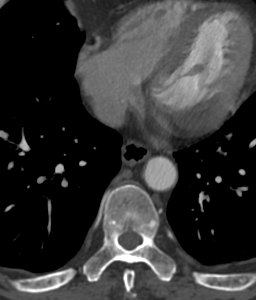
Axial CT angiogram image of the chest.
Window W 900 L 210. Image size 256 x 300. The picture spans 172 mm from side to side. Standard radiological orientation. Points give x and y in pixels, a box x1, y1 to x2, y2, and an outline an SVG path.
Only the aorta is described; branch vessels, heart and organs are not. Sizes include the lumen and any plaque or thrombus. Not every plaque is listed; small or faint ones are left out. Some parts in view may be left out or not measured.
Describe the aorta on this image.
Descending aorta x1=145 y1=157 x2=175 y2=189: no aneurysm, dissection or stenosis, about 21 mm across.